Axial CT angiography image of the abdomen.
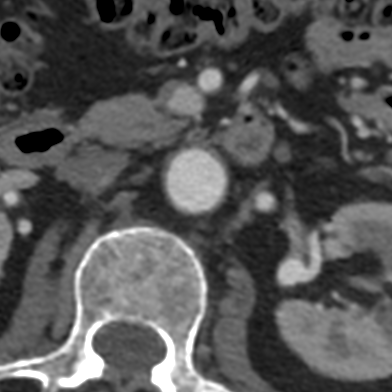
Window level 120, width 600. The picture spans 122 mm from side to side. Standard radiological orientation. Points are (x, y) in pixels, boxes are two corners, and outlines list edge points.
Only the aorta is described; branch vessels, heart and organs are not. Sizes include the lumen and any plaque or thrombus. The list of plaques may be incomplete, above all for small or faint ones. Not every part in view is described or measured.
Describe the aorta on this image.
Abdominal aorta: (168, 150)-(224, 209)
- finding: single lumen, without aneurysm or stenosis
- size: diameter about 18 mm
- lumen: about 250 HU